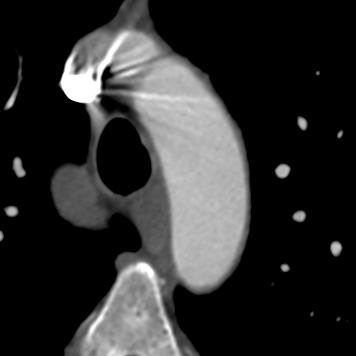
Axial CT angiogram image of the upper chest.
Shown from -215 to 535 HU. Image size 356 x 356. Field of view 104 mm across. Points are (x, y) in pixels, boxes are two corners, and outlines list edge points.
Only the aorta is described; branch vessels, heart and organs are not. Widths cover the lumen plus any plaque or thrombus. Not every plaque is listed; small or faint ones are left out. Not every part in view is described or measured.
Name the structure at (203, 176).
Lumen of the aortic arch.
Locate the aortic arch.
Outline (144, 42) (154, 42) (165, 58) (183, 62) (205, 84) (228, 116) (242, 153) (246, 180) (244, 233) (230, 268) (211, 287) (191, 287) (176, 272) (171, 256) (169, 196) (160, 160) (141, 115) (114, 77) (114, 62).
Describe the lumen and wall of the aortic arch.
Lumen: about 320 HU.
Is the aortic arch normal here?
Not aneurysmal, dissected or narrowed.
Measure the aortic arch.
Cut lengthwise, about 24 mm wide.